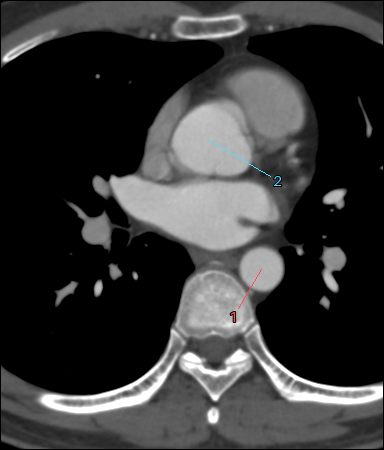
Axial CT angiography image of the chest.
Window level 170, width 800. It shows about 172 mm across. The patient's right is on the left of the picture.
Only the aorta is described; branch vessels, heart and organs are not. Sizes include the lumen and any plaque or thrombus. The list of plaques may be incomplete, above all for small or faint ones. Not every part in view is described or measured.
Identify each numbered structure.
1. Lumen of the descending thoracic aorta.
2. Lumen of the proximal ascending aorta.
No aneurysm, dissection or stenosis here.